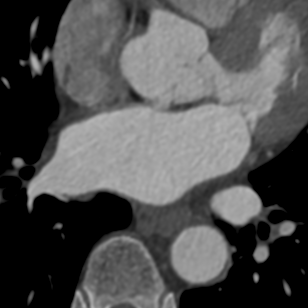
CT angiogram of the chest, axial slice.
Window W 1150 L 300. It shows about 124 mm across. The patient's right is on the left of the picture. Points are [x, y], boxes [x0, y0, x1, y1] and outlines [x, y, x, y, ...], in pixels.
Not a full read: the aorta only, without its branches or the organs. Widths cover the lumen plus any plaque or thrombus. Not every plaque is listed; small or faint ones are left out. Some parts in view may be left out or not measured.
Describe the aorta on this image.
[{"segment": "descending thoracic aorta", "location": "[172, 226, 227, 282]", "finding": "single lumen, without aneurysm or stenosis", "size": "about 23 mm across", "patent lumen": "near 410 HU"}]